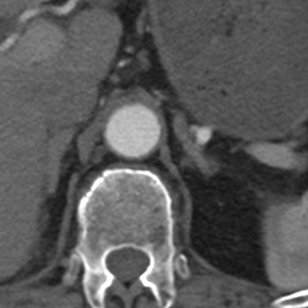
Axial CT angiography image of the aorta.
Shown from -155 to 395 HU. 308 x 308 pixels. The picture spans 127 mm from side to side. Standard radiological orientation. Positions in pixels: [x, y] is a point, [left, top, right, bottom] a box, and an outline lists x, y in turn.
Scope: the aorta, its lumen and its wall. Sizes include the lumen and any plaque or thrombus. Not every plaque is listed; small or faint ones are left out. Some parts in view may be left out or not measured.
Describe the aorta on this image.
[{"segment": "aorta", "location": "[106, 104, 159, 156]", "finding": "not aneurysmal, dissected or narrowed", "size": "diameter about 22 mm"}]